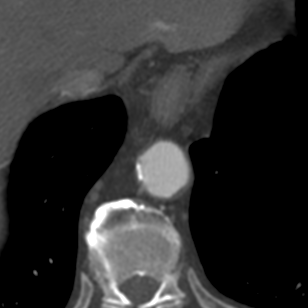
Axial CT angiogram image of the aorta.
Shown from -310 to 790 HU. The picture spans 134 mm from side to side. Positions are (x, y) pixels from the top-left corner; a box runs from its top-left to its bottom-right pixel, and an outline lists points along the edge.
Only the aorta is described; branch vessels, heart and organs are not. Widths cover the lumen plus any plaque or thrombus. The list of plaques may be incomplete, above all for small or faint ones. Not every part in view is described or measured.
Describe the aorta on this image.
Aorta (133, 142)-(186, 195): single lumen, without aneurysm or stenosis, 23 x 21 mm.